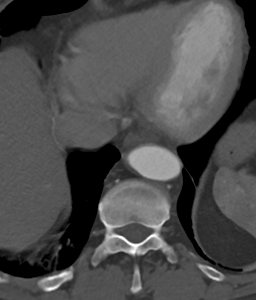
Transverse CT angiography image through the aorta.
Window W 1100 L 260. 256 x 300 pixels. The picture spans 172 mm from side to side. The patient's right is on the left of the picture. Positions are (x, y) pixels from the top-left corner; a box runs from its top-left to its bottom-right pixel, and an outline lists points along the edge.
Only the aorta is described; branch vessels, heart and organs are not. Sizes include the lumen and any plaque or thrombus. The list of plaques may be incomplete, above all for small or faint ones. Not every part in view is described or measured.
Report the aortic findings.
Aorta (128, 146)-(179, 179): no dissection or stenosis seen; the true width is hard to judge on this cut, short axis about 22 mm (oblique cut).